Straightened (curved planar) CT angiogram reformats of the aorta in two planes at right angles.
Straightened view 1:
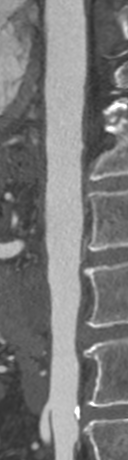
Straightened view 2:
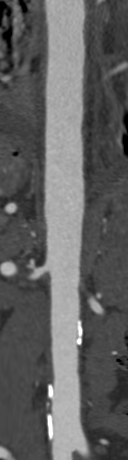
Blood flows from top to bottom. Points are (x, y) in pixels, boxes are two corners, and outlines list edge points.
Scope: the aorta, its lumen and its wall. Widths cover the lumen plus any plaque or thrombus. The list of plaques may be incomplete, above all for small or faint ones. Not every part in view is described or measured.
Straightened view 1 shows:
Aorta from the descending thoracic part to the abdominal part (40, 0)-(87, 459): no aneurysm, dissection or stenosis. Calcified plaque: (77, 411).
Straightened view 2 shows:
Aorta from the descending thoracic part to the abdominal part (43, 0)-(88, 459): no aneurysm, dissection or stenosis. Non-calcified plaque or thrombus: (50, 373). Calcified plaque: (50, 393); (50, 426); (79, 341).
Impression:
No aneurysm, dissection or stenosis here. Atherosclerosis, with calcified and non-calcified wall material.